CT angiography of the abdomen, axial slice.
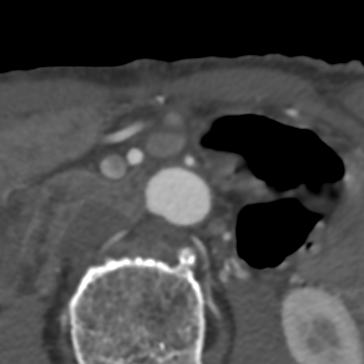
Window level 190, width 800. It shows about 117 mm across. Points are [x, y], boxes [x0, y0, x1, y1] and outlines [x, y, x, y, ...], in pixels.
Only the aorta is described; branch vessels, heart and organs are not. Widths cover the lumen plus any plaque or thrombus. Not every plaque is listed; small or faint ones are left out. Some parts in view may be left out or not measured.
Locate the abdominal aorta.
Outline [165, 168, 192, 172, 208, 188, 210, 206, 197, 221, 175, 223, 146, 204, 148, 183].
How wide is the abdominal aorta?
Measuring 21 by 17 mm.
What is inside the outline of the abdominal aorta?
Patent lumen: about 350 HU.
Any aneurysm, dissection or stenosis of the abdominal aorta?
Not aneurysmal, dissected or narrowed.